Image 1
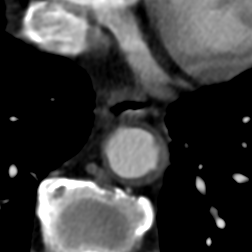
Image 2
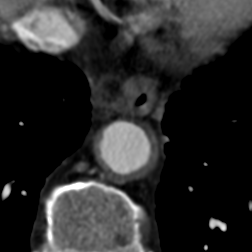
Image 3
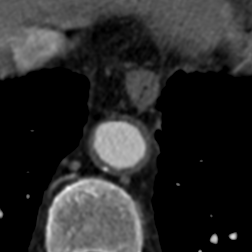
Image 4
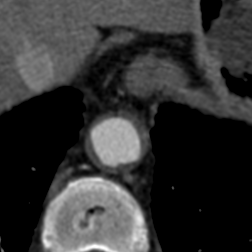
CT angiography of the aorta, axial stack going downward.
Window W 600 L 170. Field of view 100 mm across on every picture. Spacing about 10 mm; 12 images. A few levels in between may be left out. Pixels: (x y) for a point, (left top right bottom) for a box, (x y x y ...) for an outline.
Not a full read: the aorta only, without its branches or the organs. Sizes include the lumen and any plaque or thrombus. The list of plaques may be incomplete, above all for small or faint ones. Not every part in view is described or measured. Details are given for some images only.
Image 4. Aorta (85 113 144 171): no aneurysm, dissection or stenosis, 24 x 23 mm. Patent lumen: (115 141). Non-calcified plaque or thrombus: (95 159), on the right posterior side; (136 125), on the left anterior side.
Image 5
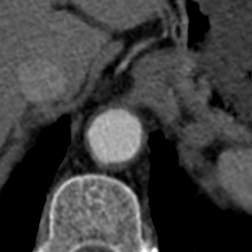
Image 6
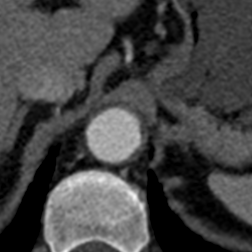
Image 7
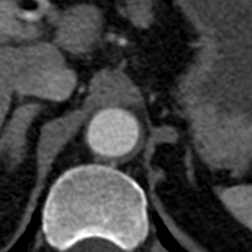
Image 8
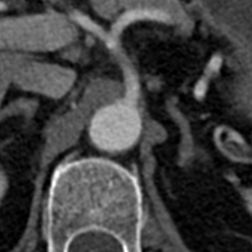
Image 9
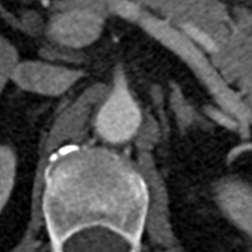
Image 8. Aorta (89 100 140 151): no aneurysm, dissection or stenosis, diameter about 21 mm.
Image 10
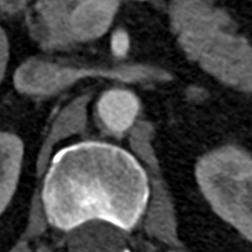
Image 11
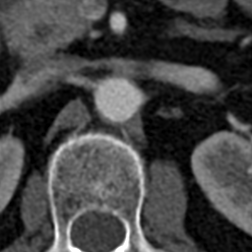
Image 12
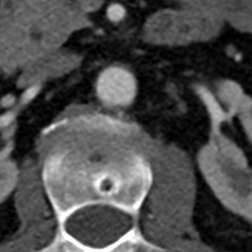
Image 10. Abdominal aorta (97 90 137 133): single lumen, without aneurysm or stenosis, diameter about 17 mm.
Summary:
No aneurysm, dissection or stenosis on these images. Atherosclerosis, with non-calcified plaque or thrombus.